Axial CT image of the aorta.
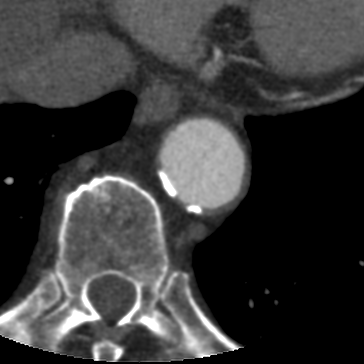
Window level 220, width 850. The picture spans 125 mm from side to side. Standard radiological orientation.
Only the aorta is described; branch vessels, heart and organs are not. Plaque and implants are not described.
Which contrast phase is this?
Contrast-enhanced, arterial phase. The aortic blood measures about 360 HU.